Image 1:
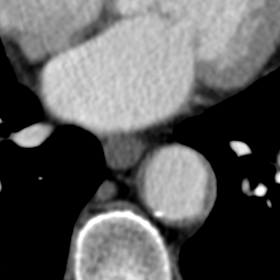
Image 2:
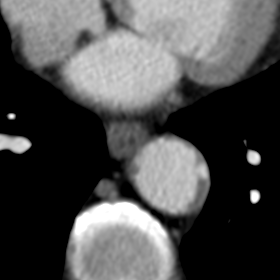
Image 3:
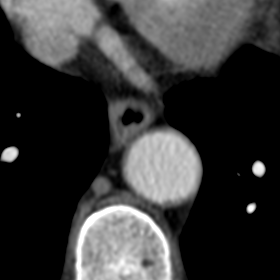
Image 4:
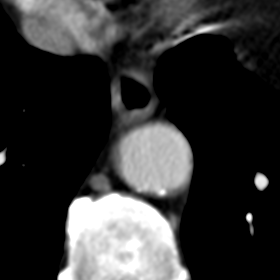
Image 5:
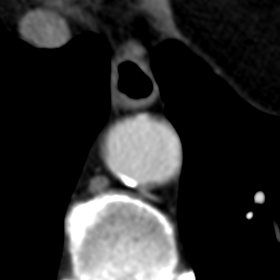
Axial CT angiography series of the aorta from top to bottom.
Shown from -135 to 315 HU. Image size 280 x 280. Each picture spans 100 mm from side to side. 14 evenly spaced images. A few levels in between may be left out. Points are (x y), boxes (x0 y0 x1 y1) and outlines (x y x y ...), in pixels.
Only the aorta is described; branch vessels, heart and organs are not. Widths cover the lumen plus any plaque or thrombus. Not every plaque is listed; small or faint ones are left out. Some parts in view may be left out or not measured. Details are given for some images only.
Image 4. Descending aorta (122 126 189 192): no aneurysm, dissection or stenosis, diameter about 25 mm. Calcified plaque: (162 192), on the posterior side.
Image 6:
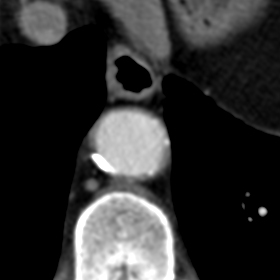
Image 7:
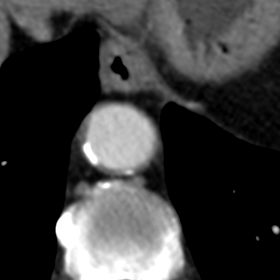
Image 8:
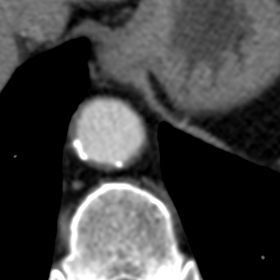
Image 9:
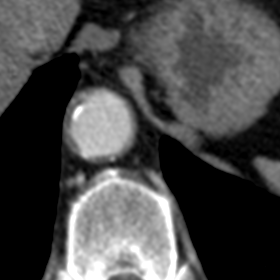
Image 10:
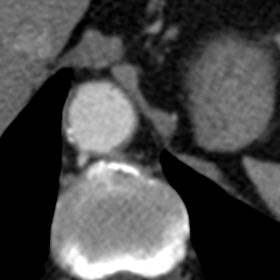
Image 7. Descending aorta (85 105 153 174): single lumen, without aneurysm or stenosis, about 24 mm across. Calcified plaque: (87 149), on the right posterior side.
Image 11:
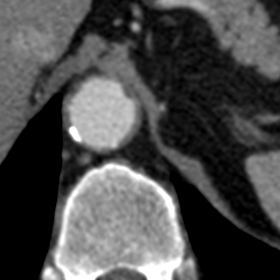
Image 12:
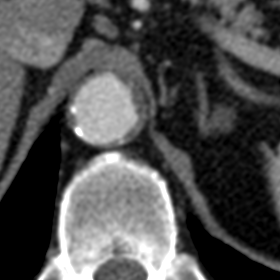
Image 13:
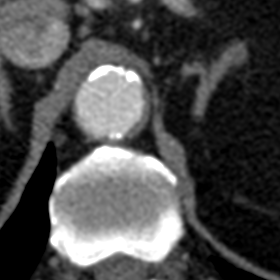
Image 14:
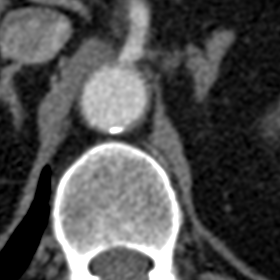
Image 13. Aorta (77 64 146 134): not aneurysmal, dissected or narrowed, 26 x 25 mm. Calcified plaque: (131 76), along the anterior wall.
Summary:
No aneurysm, dissection or stenosis on these images. Calcified and non-calcified wall material.